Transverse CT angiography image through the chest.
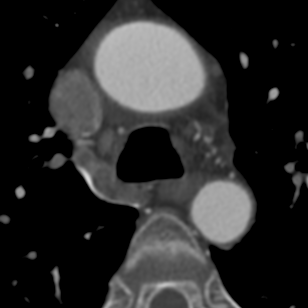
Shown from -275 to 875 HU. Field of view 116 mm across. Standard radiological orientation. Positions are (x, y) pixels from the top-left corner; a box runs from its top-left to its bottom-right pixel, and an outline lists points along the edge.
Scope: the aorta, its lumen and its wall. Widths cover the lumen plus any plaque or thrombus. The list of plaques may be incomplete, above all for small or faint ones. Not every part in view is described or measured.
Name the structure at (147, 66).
Contrast-filled lumen of the ascending aorta.
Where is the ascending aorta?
(94, 21)-(204, 112).
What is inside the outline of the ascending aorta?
Contrast-filled lumen: near 510 HU.
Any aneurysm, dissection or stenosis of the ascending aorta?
No aneurysm, dissection or stenosis.
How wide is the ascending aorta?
Short axis about 34 mm (oblique cut).
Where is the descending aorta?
(191, 180)-(251, 243).
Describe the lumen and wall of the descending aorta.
Contrast-filled lumen: about 470 HU.
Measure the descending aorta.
Diameter about 23 mm.
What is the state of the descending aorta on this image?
Single lumen, without aneurysm or stenosis.